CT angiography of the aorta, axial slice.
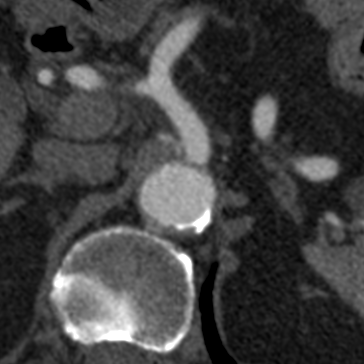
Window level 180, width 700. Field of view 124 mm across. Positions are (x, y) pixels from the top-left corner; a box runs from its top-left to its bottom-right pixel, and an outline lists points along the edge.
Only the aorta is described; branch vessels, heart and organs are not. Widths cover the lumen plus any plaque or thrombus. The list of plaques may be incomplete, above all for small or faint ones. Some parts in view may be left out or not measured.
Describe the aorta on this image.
[{"segment": "aorta", "location": "(140, 159)-(214, 233)", "finding": "no aneurysm, dissection or stenosis", "size": "about 25 mm across", "lumen": "(172, 197)", "calcified plaque": "(201, 222), on the left posterior side"}]